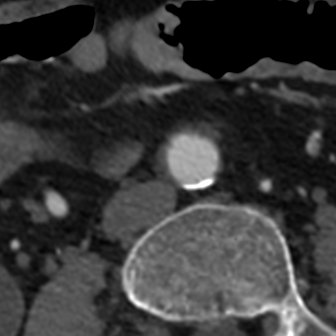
Axial CT angiography image of the abdomen.
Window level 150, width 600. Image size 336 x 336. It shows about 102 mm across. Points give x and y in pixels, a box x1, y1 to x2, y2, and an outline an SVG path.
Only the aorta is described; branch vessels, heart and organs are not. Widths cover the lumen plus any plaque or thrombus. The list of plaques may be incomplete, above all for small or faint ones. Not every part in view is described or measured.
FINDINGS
Abdominal aorta x1=162 y1=129 x2=221 y2=190: not aneurysmal, dissected or narrowed, diameter about 18 mm. Lumen: outline M178 134H195L214 146L218 163L212 178L180 182L171 172L166 150Z. Wall calcification: (x=205, y=183), on the posterior side.
Impression:
No aneurysm, dissection or stenosis here. Atherosclerosis, with aortic wall calcification.